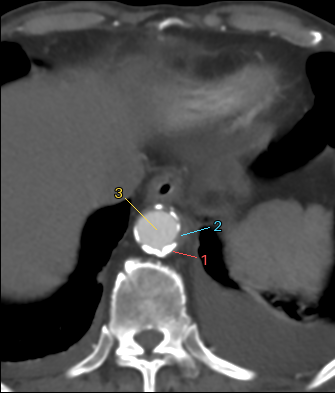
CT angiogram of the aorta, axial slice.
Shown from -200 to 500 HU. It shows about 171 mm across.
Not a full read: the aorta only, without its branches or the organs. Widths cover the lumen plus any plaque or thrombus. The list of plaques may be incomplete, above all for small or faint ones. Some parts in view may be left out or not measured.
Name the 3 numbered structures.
1. Wall calcification in the aorta.
2. Non-calcified wall material in the aorta.
3. Lumen of the aorta.
No aneurysm, dissection or stenosis here. Calcified plaque and non-calcified plaque or thrombus.